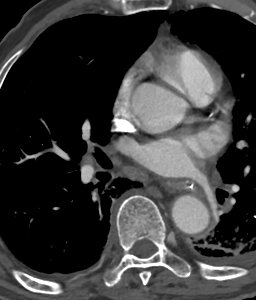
CT angiogram of the chest, axial slice.
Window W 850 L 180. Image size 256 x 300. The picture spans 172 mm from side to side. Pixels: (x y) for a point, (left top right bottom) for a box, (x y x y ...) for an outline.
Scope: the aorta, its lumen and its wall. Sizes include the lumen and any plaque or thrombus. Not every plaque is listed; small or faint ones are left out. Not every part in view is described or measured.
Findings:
Proximal ascending aorta outline (143 84 161 87 182 98 186 102 183 118 170 128 160 132 150 132 139 126 134 118 131 103 135 91): single lumen, without aneurysm or stenosis, about 34 mm across.
Descending aorta outline (183 196 190 196 197 199 207 210 207 224 200 231 194 233 185 232 176 224 172 216 175 202): single lumen, without aneurysm or stenosis, measuring 27 by 22 mm.
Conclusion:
No aneurysm, dissection or stenosis here.